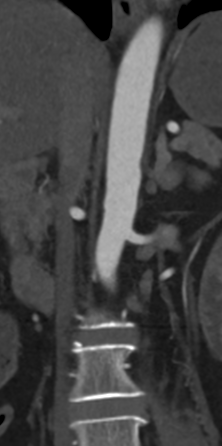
CT angiogram of the abdomen, coronal view.
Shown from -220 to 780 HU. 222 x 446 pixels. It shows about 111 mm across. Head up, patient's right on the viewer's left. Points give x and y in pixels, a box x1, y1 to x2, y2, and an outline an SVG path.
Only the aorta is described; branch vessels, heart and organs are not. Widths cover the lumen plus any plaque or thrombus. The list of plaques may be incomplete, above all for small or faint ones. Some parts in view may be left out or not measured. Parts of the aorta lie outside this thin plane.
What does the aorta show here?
[{"segment": "aorta from the diaphragm to the abdominal part", "location": "outline M149 21L160 23L161 37L145 120L142 152L138 163L140 181L132 220L133 236L122 243L111 280H104L96 264V247L106 212L104 200L107 193L108 139L116 79L123 56L130 43L143 24Z", "finding": "normal", "size": "greatest width here about 18 mm"}]